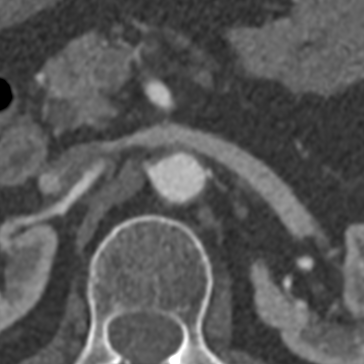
CT angiography of the abdomen, axial slice.
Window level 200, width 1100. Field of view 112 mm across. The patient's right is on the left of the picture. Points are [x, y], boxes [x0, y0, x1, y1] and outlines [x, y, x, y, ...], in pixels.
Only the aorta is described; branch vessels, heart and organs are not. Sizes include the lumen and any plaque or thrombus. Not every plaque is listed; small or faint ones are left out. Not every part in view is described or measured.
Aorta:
Abdominal aorta [153, 154, 204, 205]: no aneurysm, dissection or stenosis, diameter about 16 mm. Contrast-filled lumen: about 420 HU.
Impression:
No aneurysm, dissection or stenosis here.